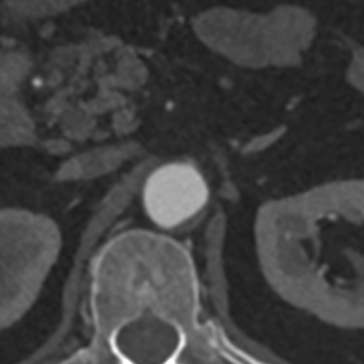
Transverse CT angiogram image through the abdomen.
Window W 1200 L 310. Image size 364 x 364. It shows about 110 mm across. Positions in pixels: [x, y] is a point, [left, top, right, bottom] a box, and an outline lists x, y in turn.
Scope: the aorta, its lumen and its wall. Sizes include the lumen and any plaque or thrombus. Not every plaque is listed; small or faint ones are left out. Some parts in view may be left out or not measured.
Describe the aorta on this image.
Abdominal aorta outline [169, 163, 191, 163, 207, 186, 205, 212, 200, 222, 186, 231, 159, 226, 144, 206, 146, 179]: not aneurysmal, dissected or narrowed, measuring 21 by 19 mm. Non-calcified plaque or thrombus: outline [198, 211, 203, 214, 195, 226, 186, 231, 173, 229], on the left posterior side, near 60 HU.